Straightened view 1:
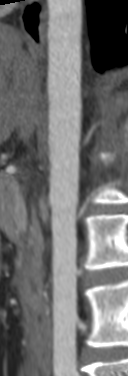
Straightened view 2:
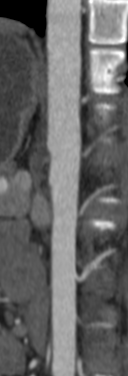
CT angiogram: the aorta straightened along its center line, two perpendicular views.
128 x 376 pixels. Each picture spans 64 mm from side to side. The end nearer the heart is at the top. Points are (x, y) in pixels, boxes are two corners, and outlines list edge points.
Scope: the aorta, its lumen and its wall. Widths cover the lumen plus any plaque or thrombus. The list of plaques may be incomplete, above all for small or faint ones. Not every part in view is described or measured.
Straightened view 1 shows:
Aorta from the descending thoracic part to the abdominal part (48, 0)-(80, 375): unremarkable, greatest width here about 16 mm.
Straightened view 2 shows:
Aorta from the descending thoracic part to the abdominal part (47, 0)-(80, 375): unremarkable, up to about 16 mm wide on this picture.
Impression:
Normal aorta here.